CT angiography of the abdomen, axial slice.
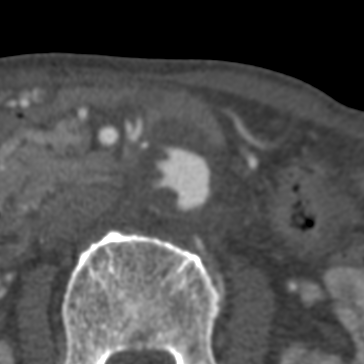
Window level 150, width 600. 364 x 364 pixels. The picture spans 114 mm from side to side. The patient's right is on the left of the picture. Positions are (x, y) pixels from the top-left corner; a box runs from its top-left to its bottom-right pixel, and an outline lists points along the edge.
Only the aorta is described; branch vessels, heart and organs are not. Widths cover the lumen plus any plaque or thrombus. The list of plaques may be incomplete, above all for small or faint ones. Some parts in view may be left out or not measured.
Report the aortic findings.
Abdominal aorta (131, 122)-(226, 217): aneurysmal dilatation, diameter about 30 mm. Contrast-filled lumen: (187, 174). Non-calcified wall material: (170, 137), nearly circumferential, about 40 HU.